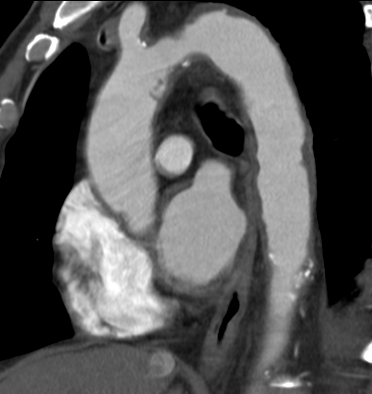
Oblique sagittal (candy-cane) CT angiogram reformat of the thoracic aorta.
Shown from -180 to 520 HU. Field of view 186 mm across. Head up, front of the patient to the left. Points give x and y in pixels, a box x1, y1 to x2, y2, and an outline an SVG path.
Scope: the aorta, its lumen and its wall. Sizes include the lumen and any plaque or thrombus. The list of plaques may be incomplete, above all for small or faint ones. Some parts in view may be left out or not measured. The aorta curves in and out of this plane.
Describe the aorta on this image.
Aorta from the ascending part to the arch outline M211 13L232 18L220 65L191 52L182 59L187 65L174 64L158 83L164 89L154 97L147 139L153 184H94L85 142L122 46L178 40L188 25Z: not aneurysmal, dissected or narrowed, up to about 31 mm wide on this picture. Calcified plaque: (x=143, y=44).
Aorta from the arch to the descending thoracic part x1=219 y1=18 x2=316 y2=375: non-enhancing thickening of the wall, up to about 30 mm wide on this picture. Contrast-filled lumen: outline M233 18L251 21L276 49L303 126L299 148L309 220L298 268L305 272L292 290L282 342L270 358L271 333L280 325L271 303L274 265L258 188V139L242 85L220 67Z, near 290 HU. Wall thickening: outline M248 115L251 116L257 139L256 158L260 168L256 179L252 177L250 152L252 134L244 123Z; outline M280 351L283 352L280 363L274 366H253L259 360L260 352L264 354V359L268 360Z; outline M298 106L304 112L311 133L309 146L312 148L314 178L312 197L309 196L307 174L302 165L300 147L305 137L303 121L297 110Z. Calcified plaque: (x=307, y=273).